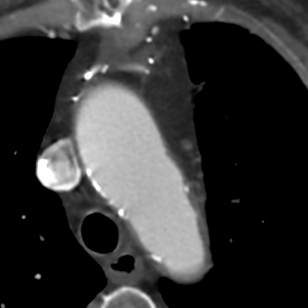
Transverse CT angiogram image through the upper chest.
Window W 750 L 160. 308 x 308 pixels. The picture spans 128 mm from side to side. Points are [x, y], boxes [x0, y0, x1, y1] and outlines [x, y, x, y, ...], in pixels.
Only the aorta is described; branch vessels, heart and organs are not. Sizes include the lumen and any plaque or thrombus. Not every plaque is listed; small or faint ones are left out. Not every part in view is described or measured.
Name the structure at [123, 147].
Lumen of the aortic arch.
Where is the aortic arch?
Outline [102, 86, 118, 86, 139, 99, 154, 122, 165, 155, 189, 187, 189, 205, 196, 215, 202, 243, 202, 263, 194, 271, 173, 273, 158, 263, 132, 224, 93, 187, 80, 164, 75, 138, 80, 100].
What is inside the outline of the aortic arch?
Lumen: near 320 HU. Calcified plaque: [89, 172]; [121, 212]; [157, 258].
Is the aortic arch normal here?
Single lumen, without aneurysm or stenosis.
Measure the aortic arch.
Cut lengthwise, about 34 mm wide.